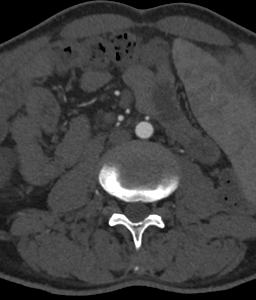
CT angiogram of the abdomen, axial slice.
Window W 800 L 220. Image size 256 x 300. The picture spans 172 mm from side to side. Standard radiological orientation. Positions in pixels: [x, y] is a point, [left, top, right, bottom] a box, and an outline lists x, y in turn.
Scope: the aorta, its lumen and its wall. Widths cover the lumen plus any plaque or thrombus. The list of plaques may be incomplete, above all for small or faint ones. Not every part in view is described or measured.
Findings:
Abdominal aorta [136, 122, 151, 137]: normal, diameter about 11 mm.
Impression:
Normal aorta here.